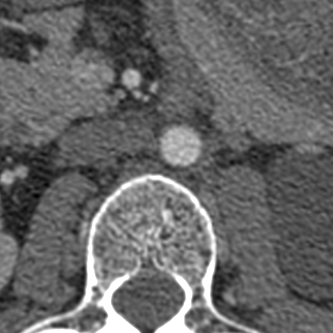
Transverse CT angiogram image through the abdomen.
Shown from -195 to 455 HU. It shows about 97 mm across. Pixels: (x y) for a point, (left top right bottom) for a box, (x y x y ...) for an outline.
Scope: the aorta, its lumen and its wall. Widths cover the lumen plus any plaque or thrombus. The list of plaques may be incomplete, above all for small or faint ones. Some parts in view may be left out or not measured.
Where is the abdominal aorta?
(159 126 201 164).
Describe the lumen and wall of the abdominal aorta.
Lumen: about 250 HU.
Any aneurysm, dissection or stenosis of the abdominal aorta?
Not aneurysmal, dissected or narrowed.
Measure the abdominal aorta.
About 12 mm across.